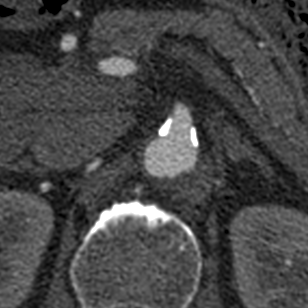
Transverse CT angiography image through the abdomen.
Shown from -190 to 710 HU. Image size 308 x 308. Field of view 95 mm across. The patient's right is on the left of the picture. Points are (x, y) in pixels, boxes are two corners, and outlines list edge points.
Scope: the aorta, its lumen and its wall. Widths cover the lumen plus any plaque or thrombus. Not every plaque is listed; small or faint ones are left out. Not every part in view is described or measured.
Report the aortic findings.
Abdominal aorta outline (168, 114) (185, 114) (195, 124) (195, 160) (188, 169) (181, 169) (173, 176) (157, 176) (146, 169) (146, 149) (159, 137) (159, 125): no aneurysm, dissection or stenosis, short axis about 15 mm (oblique cut). Contrast-filled lumen: outline (175, 114) (185, 114) (190, 119) (188, 136) (195, 147) (195, 156) (190, 160) (193, 164) (188, 169) (174, 170) (173, 176) (151, 174) (146, 149) (160, 134) (170, 132), near 360 HU. Wall calcification: (163, 131), on the anterior side; (194, 140), on the left anterior side.